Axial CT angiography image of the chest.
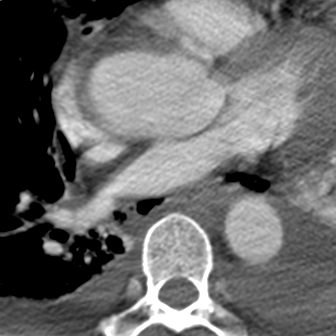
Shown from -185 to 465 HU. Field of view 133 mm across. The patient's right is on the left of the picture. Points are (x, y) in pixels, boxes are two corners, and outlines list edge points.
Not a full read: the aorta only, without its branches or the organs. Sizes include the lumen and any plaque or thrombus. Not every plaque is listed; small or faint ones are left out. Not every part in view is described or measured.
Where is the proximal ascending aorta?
Outline (116, 54) (174, 57) (196, 67) (213, 83) (218, 95) (218, 108) (213, 120) (194, 132) (124, 130) (112, 125) (94, 97) (92, 77) (104, 59).
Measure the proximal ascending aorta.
Short axis about 31 mm (oblique cut).
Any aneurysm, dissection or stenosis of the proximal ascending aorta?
No aneurysm, dissection or stenosis.
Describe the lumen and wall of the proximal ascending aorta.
Patent lumen: about 260 HU.
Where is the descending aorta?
Outline (243, 197) (261, 197) (275, 211) (279, 220) (280, 245) (265, 261) (251, 262) (241, 257) (232, 248) (226, 234) (226, 219) (231, 206).
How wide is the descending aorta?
Measuring 27 by 22 mm.
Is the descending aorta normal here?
Single lumen, without aneurysm or stenosis.
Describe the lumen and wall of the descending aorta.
Patent lumen: near 260 HU.